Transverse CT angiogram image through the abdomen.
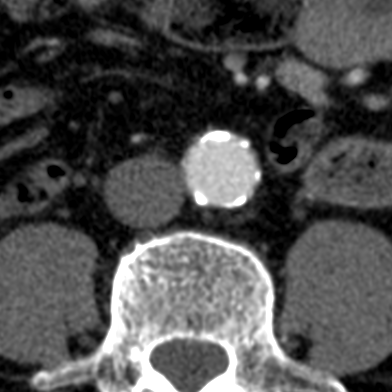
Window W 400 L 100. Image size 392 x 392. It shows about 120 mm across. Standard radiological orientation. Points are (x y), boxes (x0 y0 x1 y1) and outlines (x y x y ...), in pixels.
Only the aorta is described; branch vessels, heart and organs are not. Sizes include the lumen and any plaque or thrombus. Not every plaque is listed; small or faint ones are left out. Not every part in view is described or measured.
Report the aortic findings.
Abdominal aorta outline (210 131 226 131 241 137 259 171 259 180 250 195 234 209 221 209 217 204 199 206 185 181 183 160 196 140): single lumen, without aneurysm or stenosis, diameter about 23 mm. Lumen: outline (207 142 217 146 232 142 245 155 252 156 255 166 250 171 250 194 239 193 228 202 211 204 202 189 188 187 183 160 192 146 200 150). Wall calcification: (200 200), along the right posterior wall; (217 135), along the anterior wall; (240 201), along the left posterior wall; (257 175), along the left wall.